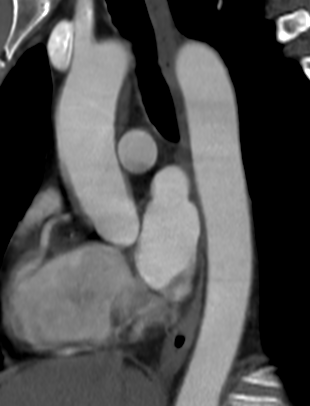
Oblique sagittal (candy-cane) CT angiography reformat of the thoracic aorta.
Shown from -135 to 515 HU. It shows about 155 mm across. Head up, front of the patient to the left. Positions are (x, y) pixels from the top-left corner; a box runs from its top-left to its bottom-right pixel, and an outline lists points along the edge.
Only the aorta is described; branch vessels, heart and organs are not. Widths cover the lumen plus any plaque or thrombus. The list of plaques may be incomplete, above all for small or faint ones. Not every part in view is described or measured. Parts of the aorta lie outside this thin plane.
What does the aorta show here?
Ascending aorta (56, 29)-(129, 200): unremarkable, up to about 29 mm wide on this picture.
Aorta from the descending thoracic part to the diaphragm outline (192, 43) (200, 44) (213, 51) (222, 64) (230, 85) (249, 219) (249, 290) (236, 350) (216, 405) (176, 405) (201, 331) (209, 278) (205, 216) (195, 180) (186, 101) (176, 73) (179, 51): normal, greatest width here about 24 mm.